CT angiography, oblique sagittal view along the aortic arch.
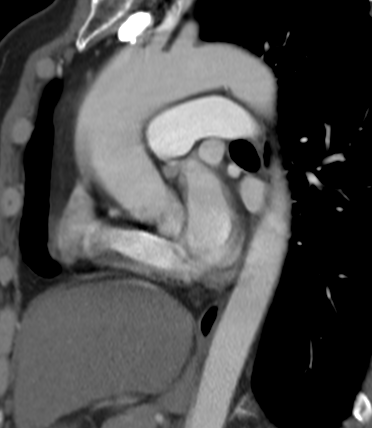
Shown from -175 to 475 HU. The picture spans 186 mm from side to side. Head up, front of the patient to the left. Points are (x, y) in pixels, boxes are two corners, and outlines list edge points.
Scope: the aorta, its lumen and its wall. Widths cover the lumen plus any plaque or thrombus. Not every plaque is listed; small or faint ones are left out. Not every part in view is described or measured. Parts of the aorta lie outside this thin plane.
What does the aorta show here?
Aorta from the ascending part to the arch outline (183, 43) (192, 43) (193, 48) (226, 45) (258, 60) (272, 79) (272, 109) (265, 112) (251, 106) (223, 84) (185, 94) (158, 107) (141, 121) (139, 141) (158, 174) (97, 174) (88, 156) (76, 146) (76, 129) (86, 96) (117, 55) (154, 48) (167, 53) (173, 45): no dissection or stenosis seen; the true width is hard to judge on this cut, greatest width here about 32 mm.
Aorta from the descending thoracic part to the diaphragm outline (278, 191) (281, 191) (285, 203) (283, 249) (270, 293) (228, 399) (223, 422) (220, 427) (187, 427) (187, 421) (197, 402) (214, 334) (245, 268) (255, 233) (266, 211) (271, 208) (273, 193): no aneurysm, dissection or stenosis, greatest width here about 18 mm.